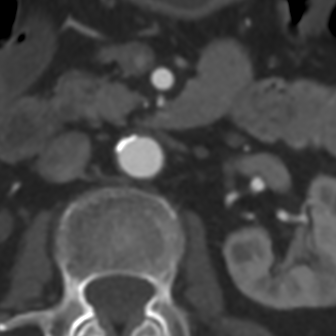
Axial CT angiography image of the abdomen.
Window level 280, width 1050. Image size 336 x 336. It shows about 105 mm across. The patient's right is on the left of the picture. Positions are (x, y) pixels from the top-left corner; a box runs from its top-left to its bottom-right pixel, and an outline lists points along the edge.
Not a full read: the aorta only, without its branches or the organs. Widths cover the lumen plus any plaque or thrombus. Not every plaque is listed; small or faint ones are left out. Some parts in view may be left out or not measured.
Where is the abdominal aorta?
(115, 131)-(161, 177).
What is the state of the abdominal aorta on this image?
No aneurysm, dissection or stenosis.
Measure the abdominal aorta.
16 x 13 mm.
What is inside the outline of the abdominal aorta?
Patent lumen: near 480 HU. Wall calcification: (120, 146), on the right anterior side.